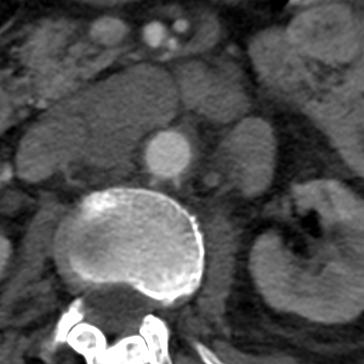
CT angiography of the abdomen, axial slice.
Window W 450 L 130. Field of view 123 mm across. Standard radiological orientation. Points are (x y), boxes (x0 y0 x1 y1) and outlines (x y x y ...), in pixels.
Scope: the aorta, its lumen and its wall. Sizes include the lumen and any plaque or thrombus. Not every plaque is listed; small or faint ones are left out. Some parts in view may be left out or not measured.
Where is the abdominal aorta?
(146 132 189 178).
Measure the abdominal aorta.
16 x 15 mm.
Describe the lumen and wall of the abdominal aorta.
Lumen: near 200 HU.
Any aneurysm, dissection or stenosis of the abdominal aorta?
Not aneurysmal, dissected or narrowed.